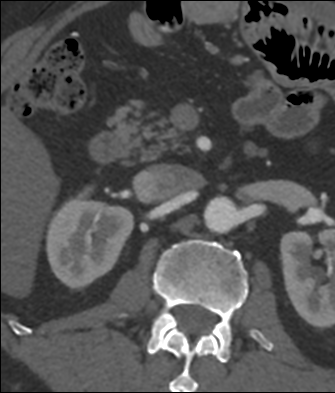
CT angiography of the abdomen, axial slice.
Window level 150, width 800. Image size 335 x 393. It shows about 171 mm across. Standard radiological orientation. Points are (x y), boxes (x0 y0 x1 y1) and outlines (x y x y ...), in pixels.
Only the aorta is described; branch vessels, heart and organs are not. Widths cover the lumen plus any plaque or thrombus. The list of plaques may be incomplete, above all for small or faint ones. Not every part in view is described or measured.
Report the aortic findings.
Abdominal aorta (206 199 236 230): not aneurysmal, dissected or narrowed, measuring 16 by 16 mm.